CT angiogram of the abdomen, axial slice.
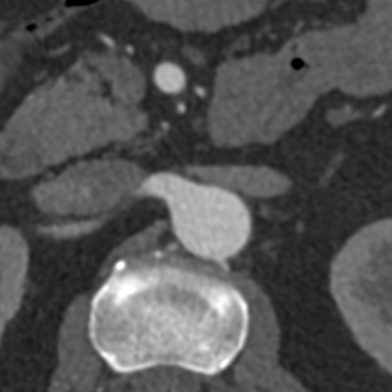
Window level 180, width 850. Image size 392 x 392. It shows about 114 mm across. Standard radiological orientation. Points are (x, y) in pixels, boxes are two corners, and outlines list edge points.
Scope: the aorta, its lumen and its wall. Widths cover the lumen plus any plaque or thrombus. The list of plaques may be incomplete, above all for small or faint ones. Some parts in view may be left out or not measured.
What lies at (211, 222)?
Contrast-filled lumen of the abdominal aorta.
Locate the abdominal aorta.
(168, 181)-(250, 259).
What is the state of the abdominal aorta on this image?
Normal.
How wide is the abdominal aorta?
Short axis about 20 mm (oblique cut).
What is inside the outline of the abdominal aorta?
Contrast-filled lumen: about 340 HU.